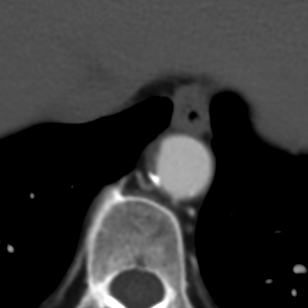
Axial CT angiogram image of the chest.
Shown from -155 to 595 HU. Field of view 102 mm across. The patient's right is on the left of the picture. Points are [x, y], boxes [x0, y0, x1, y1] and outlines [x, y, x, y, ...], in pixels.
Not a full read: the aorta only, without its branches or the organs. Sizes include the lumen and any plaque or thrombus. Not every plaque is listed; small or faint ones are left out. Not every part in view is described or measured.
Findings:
Descending thoracic aorta outline [166, 134, 195, 138, 211, 160, 211, 173, 205, 187, 184, 200, 173, 200, 161, 194, 143, 168, 143, 157, 149, 145]: no aneurysm, dissection or stenosis, 23 x 21 mm. Non-calcified wall material: outline [154, 140, 159, 141, 155, 169, 145, 170, 143, 157], on the right side. Calcified plaque: [155, 179], on the right posterior side.
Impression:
No aneurysm, dissection or stenosis here. Atherosclerosis, with calcified and non-calcified wall material.